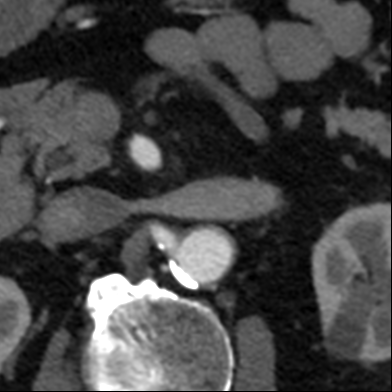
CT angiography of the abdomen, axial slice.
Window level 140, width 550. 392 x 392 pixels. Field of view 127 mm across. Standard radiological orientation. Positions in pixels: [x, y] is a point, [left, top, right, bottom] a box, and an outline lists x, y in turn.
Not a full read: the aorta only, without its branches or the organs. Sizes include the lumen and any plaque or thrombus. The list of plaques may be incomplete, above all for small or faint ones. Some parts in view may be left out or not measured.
Aorta:
Abdominal aorta outline [194, 232, 214, 232, 220, 236, 229, 247, 229, 256, 214, 279, 185, 285, 172, 272, 172, 260]: not aneurysmal, dissected or narrowed, about 16 mm wide, cut at a slant. Wall calcification: [181, 277], along the right posterior wall.
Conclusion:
No aneurysm, dissection or stenosis here. Atherosclerosis, with calcified plaque.